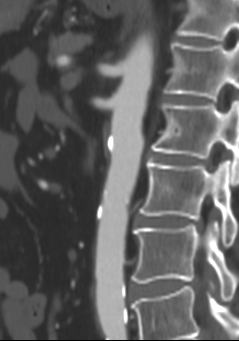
CT angiography of the abdomen, sagittal view.
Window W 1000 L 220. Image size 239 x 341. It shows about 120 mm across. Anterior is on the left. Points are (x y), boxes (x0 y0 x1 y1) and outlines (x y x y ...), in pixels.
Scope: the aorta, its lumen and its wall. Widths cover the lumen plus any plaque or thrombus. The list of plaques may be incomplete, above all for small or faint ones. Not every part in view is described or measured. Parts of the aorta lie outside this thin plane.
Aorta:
Aorta from the diaphragm to the abdominal part outline (141 27 147 27 153 40 153 61 143 121 144 152 130 196 126 229 126 339 103 339 106 336 99 335 91 305 90 259 97 201 105 187 106 161 111 159 106 141 111 127 107 99 121 80 118 61 126 56): no aneurysm, dissection or stenosis, up to about 19 mm wide on this picture. Non-calcified wall material: (144 30), near 90 HU. Calcified plaque: (99 213); (110 143); (123 292); (125 316).
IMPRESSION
No aneurysm, dissection or stenosis here. Atherosclerosis, with calcified plaque and non-calcified plaque or thrombus.